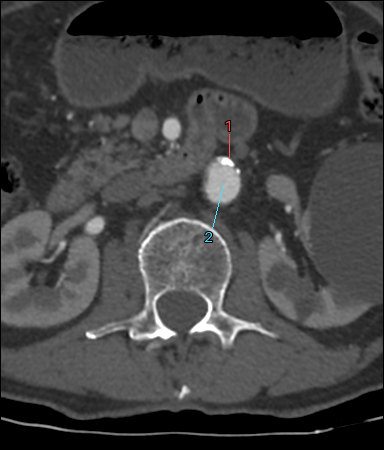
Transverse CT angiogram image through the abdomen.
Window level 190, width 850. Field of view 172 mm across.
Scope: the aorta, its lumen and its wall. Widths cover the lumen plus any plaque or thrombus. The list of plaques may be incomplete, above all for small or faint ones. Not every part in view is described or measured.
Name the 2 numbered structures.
1. Calcified plaque in the abdominal aorta.
2. Patent lumen of the abdominal aorta.
No aneurysm, dissection or stenosis here. Atherosclerosis, with calcified plaque.